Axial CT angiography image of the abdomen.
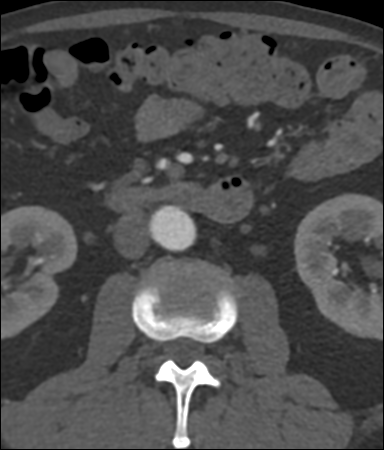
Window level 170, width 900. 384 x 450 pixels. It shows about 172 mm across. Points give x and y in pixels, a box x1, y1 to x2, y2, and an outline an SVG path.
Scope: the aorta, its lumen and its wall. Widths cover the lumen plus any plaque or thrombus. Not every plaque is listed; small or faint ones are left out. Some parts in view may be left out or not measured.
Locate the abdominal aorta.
x1=150 y1=207 x2=194 y2=249.
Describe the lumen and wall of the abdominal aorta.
Patent lumen: near 340 HU.
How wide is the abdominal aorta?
Short axis about 18 mm (oblique cut).
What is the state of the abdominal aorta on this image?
Unremarkable.